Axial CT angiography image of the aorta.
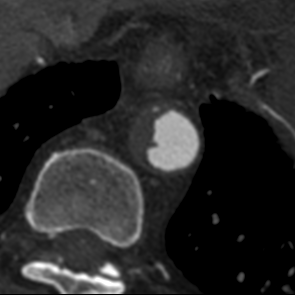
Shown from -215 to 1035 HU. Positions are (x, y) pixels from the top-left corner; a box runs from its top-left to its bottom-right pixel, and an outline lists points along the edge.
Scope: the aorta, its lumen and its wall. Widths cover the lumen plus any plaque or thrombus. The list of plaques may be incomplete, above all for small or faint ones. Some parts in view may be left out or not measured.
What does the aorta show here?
Aorta: (133, 108)-(198, 169)
- finding: non-enhancing thickening of the wall
- patent lumen: outline (170, 111) (189, 120) (198, 146) (186, 165) (163, 169) (149, 160) (149, 150) (158, 146) (153, 139) (156, 121), on the left side, 70% of the cross-section
- wall thickening: (144, 135), on the right side